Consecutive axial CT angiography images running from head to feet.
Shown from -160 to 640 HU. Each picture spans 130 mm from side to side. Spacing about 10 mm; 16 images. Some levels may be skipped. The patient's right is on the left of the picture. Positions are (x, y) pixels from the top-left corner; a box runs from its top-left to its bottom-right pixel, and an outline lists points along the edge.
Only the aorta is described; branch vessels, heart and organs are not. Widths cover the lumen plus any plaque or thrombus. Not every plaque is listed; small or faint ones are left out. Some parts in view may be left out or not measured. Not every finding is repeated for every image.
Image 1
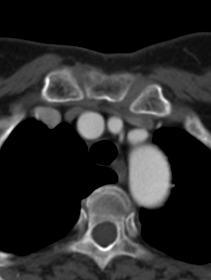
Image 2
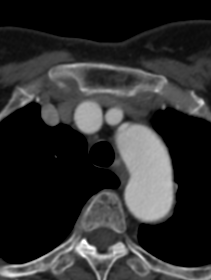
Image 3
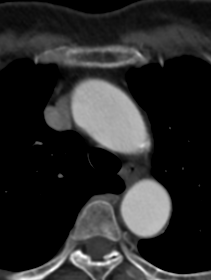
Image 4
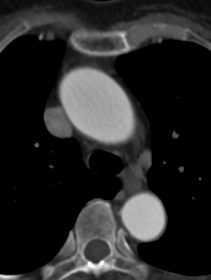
Image 3. Ascending aorta (73, 80)-(149, 152): no aneurysm, dissection or stenosis, seen along its length, about 32 mm in width. Descending aorta (122, 180)-(169, 235): mildly dilated, measuring 34 by 29 mm.
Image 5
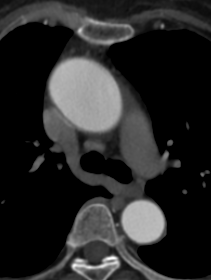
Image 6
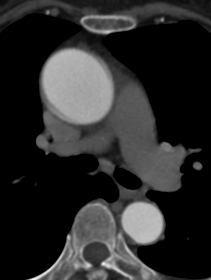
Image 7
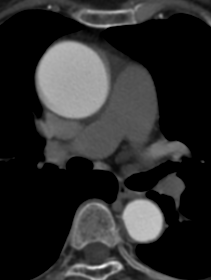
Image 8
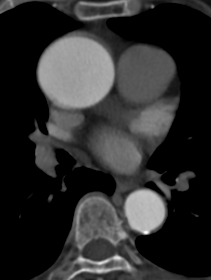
Image 7. Ascending aorta (38, 42)-(106, 116): dilated, diameter about 45 mm. Descending aorta (124, 200)-(161, 240): not aneurysmal, dissected or narrowed, 26 x 23 mm.
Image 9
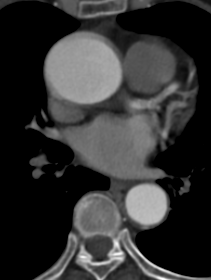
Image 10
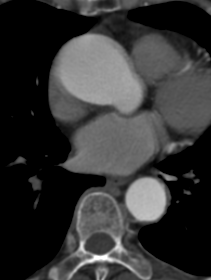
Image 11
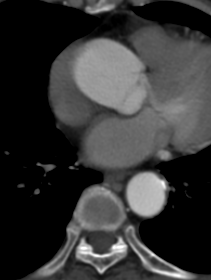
Image 9. Proximal ascending aorta (47, 39)-(121, 102): mildly dilated, about 40 mm wide, cut at a slant. Descending aorta (126, 184)-(166, 227): single lumen, without aneurysm or stenosis, measuring 28 by 25 mm. Non-calcified wall material: (137, 224), on the right posterior side.
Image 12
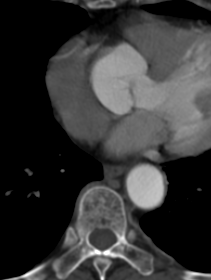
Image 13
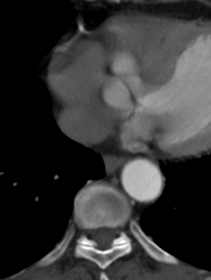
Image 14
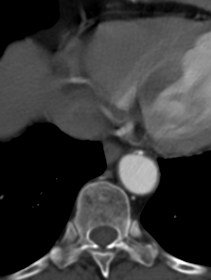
Image 12. Descending aorta (127, 166)-(163, 207): no aneurysm, dissection or stenosis, 26 x 23 mm.
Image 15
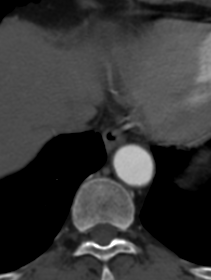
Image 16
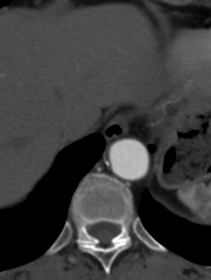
Image 16. Aorta (105, 140)-(147, 178): not aneurysmal, dissected or narrowed, 28 x 24 mm. Non-calcified wall material: (107, 153), on the right side.
IMPRESSION
Dilatation of the ascending aorta, seen on image 7. Mild dilatation of the descending aorta, seen on image 3. No dissection or stenosis on these images. Atherosclerosis, with calcified plaque and non-calcified plaque or thrombus.